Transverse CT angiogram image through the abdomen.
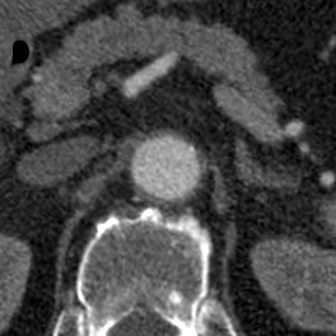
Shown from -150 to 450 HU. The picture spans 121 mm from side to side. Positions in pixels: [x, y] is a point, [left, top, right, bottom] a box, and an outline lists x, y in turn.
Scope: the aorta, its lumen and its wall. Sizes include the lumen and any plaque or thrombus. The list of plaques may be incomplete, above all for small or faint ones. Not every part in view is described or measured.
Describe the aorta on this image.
Abdominal aorta outline [159, 136, 181, 136, 191, 142, 201, 156, 201, 178, 182, 197, 159, 197, 134, 179, 136, 150]: not aneurysmal, dissected or narrowed, diameter about 24 mm.